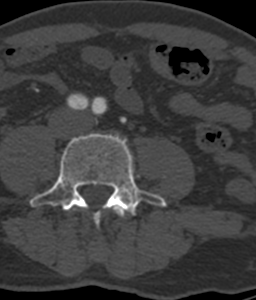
CT angiogram of the lower abdomen, axial slice.
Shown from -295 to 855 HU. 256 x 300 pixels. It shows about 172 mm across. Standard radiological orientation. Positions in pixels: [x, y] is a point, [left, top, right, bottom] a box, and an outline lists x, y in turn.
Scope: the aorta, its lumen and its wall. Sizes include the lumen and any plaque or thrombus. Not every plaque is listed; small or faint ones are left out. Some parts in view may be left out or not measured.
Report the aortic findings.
Right iliac artery outline [71, 95, 81, 95, 85, 97, 87, 99, 87, 105, 84, 108, 71, 107, 68, 104, 68, 98]: no aneurysm, dissection or stenosis, about 9 mm wide, cut at a slant. Patent lumen: near 380 HU.
Left iliac artery outline [95, 98, 103, 98, 105, 100, 105, 109, 101, 113, 95, 113, 92, 110, 92, 103]: no aneurysm, dissection or stenosis, short axis about 9 mm (oblique cut). Patent lumen: about 420 HU.